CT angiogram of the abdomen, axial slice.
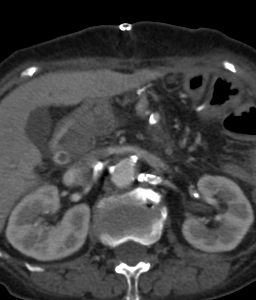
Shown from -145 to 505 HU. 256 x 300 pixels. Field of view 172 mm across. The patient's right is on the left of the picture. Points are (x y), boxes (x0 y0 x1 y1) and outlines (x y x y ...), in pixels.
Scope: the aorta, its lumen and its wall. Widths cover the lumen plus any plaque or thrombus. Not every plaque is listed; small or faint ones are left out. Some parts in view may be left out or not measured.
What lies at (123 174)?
Patent lumen of the abdominal aorta.
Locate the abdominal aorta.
Outline (120 154 135 155 139 161 139 175 123 186 117 185 112 180 107 170 109 163 116 155).
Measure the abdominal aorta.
Measuring 23 by 21 mm.
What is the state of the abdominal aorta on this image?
No aneurysm, dissection or stenosis.
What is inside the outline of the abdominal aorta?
Patent lumen: outline (125 159 134 162 132 166 134 169 134 176 128 184 119 186 111 178 116 170 116 165), along the posterior wall, about 240 HU. Non-calcified wall material: outline (120 154 127 154 128 157 115 164 111 164 110 162 114 157), on the right anterior side; (137 168), on the left side. Calcified plaque: (112 168), along the right wall; (134 157), on the left anterior side.